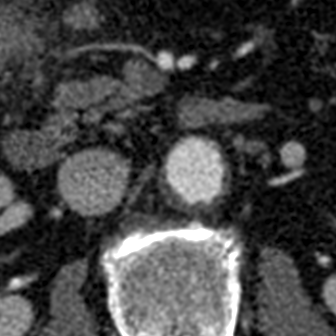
Transverse CT angiography image through the abdomen.
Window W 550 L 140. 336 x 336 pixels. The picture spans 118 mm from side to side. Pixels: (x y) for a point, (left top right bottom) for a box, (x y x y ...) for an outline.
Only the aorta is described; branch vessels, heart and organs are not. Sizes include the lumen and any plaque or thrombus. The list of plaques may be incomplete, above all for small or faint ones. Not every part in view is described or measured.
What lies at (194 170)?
Lumen of the abdominal aorta.
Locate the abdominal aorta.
Outline (186 133 209 137 226 154 230 166 230 189 226 197 206 213 184 213 176 209 160 189 160 167 164 155).
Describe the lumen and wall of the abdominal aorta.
Lumen: (194 170), about 270 HU. Non-calcified wall material: (182 205), on the posterior side, about 30 HU.
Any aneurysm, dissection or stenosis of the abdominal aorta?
Mildly dilated; no dissection or stenosis.
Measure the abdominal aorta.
Diameter about 27 mm.